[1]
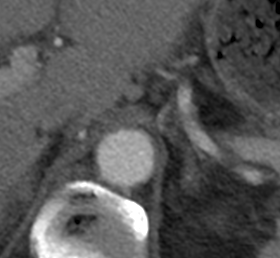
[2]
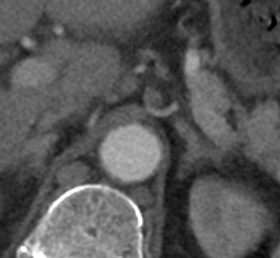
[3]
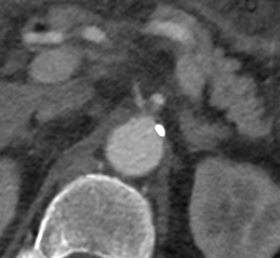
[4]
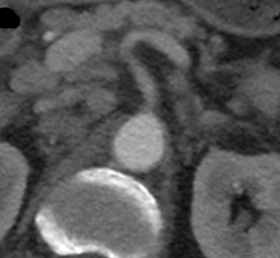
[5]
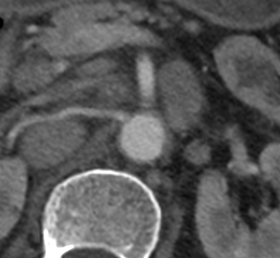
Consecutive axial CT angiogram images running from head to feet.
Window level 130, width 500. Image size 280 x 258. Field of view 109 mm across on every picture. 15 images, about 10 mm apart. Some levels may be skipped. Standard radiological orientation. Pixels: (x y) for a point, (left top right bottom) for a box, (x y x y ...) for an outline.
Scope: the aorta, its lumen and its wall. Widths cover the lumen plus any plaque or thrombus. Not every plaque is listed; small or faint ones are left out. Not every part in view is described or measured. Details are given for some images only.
Image 2. Abdominal aorta (100 124 160 181): single lumen, without aneurysm or stenosis, diameter about 23 mm.
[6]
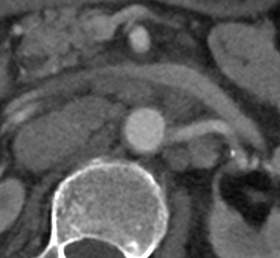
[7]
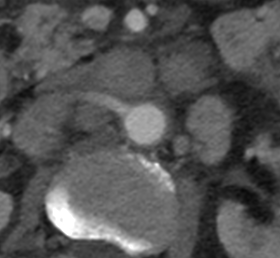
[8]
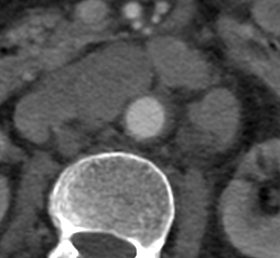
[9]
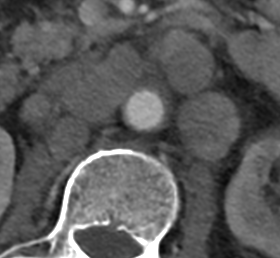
Image 6. Abdominal aorta (124 108 165 150): not aneurysmal, dissected or narrowed, about 17 mm across.
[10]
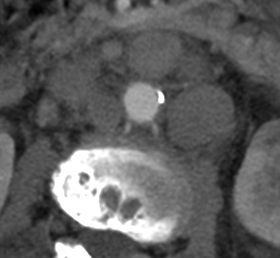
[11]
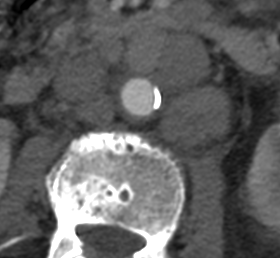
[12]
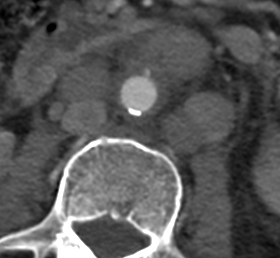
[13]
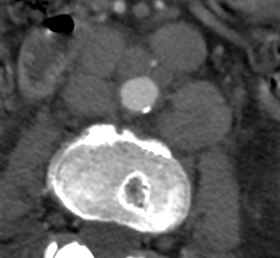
Image 12. Abdominal aorta (116 70 165 119): no aneurysm, dissection or stenosis, diameter about 20 mm. Lumen: (139 93). Non-calcified wall material: (159 103), on the left side.
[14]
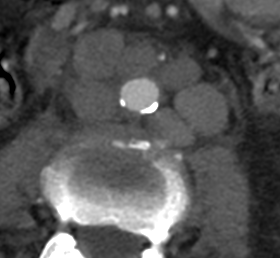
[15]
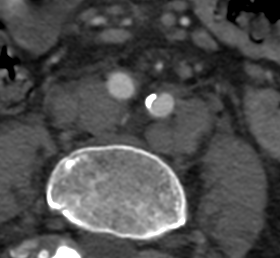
Image 14. Abdominal aorta (121 79 160 116): single lumen, without aneurysm or stenosis, measuring 16 by 15 mm.
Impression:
No aneurysm, dissection or stenosis on these images. Atherosclerosis, with calcified and non-calcified wall material.